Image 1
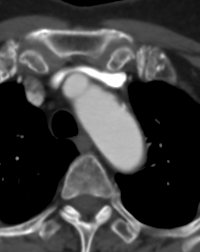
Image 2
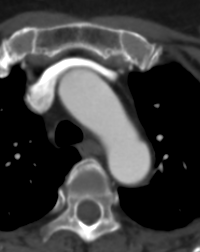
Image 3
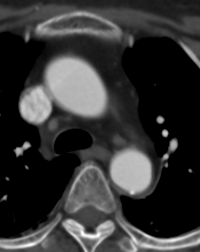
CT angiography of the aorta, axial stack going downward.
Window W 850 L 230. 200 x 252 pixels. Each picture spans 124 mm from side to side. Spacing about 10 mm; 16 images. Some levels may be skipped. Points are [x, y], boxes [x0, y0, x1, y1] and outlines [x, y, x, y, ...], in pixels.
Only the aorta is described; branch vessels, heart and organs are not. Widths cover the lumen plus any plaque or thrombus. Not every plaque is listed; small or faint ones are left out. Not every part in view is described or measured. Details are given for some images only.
Image 2. Aortic arch outline [73, 66, 91, 68, 108, 85, 120, 103, 128, 121, 135, 129, 138, 139, 147, 147, 149, 168, 138, 181, 125, 183, 113, 176, 109, 166, 107, 148, 100, 137, 77, 119, 63, 103, 59, 95, 60, 81]: single lumen, without aneurysm or stenosis, cut lengthwise, about 28 mm wide.
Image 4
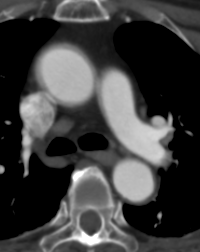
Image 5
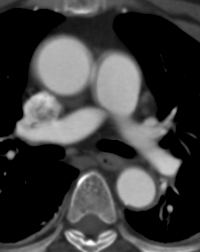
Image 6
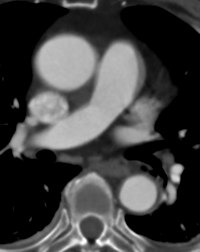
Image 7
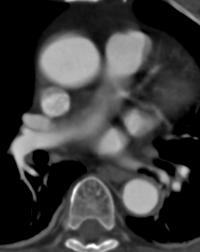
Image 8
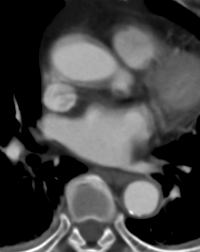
Image 6. Descending thoracic aorta outline [134, 176, 144, 176, 155, 186, 155, 200, 146, 210, 129, 209, 120, 199, 124, 182]: single lumen, without aneurysm or stenosis, about 22 mm across.
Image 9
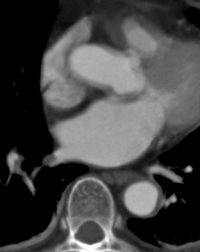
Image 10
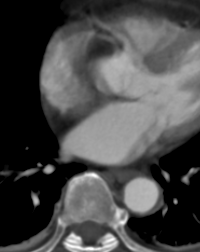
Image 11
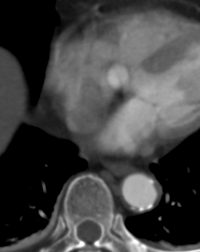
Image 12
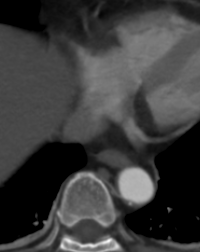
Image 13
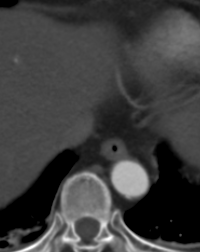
Image 10. Descending thoracic aorta outline [137, 178, 148, 179, 160, 187, 162, 198, 155, 208, 146, 211, 137, 211, 129, 208, 125, 203, 125, 187, 130, 181]: no aneurysm, dissection or stenosis, 25 x 21 mm. Non-calcified plaque or thrombus: [160, 196], on the left side.
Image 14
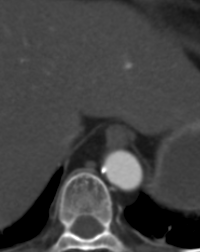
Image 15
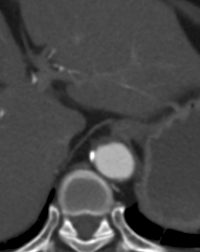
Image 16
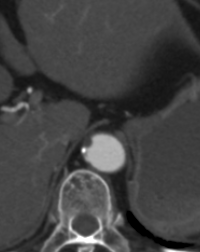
Image 16. Descending thoracic aorta outline [93, 135, 108, 135, 120, 143, 124, 152, 124, 159, 118, 168, 101, 170, 89, 165, 85, 161, 82, 147, 85, 141]: single lumen, without aneurysm or stenosis, short axis about 22 mm (oblique cut). Non-calcified plaque or thrombus: [88, 142], on the right anterior side. Wall calcification: [83, 150], along the right wall.
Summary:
Borderline calibre of the ascending aorta, seen on image 5. No dissection or stenosis on these images. Atherosclerosis, with calcified and non-calcified wall material.